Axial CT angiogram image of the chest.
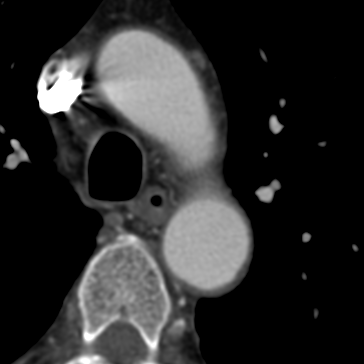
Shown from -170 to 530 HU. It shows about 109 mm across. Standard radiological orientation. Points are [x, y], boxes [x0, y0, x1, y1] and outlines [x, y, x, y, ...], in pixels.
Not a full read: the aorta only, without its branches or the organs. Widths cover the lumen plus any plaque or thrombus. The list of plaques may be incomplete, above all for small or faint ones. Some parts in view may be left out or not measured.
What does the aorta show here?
Ascending aorta [98, 31, 211, 165]: not aneurysmal, dissected or narrowed, cut lengthwise, about 24 mm wide.
Descending aorta [163, 195, 247, 288]: single lumen, without aneurysm or stenosis, 27 x 25 mm. Lumen: near 290 HU.